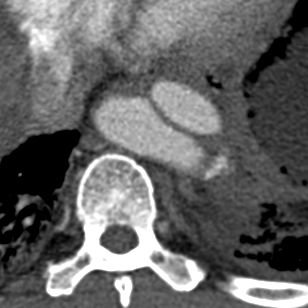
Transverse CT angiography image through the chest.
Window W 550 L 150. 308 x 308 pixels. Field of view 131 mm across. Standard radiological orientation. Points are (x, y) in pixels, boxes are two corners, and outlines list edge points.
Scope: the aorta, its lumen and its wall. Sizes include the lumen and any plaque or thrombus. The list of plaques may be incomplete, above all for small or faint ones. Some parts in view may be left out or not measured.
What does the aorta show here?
Descending aorta: (95, 81)-(247, 185)
- finding: dissected, with a true and a false lumen
- size: cut lengthwise, about 33 mm wide
- true lumen: outline (161, 81) (183, 85) (184, 89) (190, 89) (202, 96) (214, 108) (219, 128) (212, 133) (199, 133) (171, 120) (152, 98) (152, 88), near 240 HU
- false lumen: outline (112, 97) (146, 99) (163, 124) (192, 140) (199, 155) (197, 164) (184, 169) (170, 160) (140, 155) (111, 140) (100, 129) (95, 118) (103, 102), about 250 HU
- non-calcified plaque or thrombus: outline (131, 81) (149, 81) (156, 106) (190, 132) (212, 134) (222, 121) (243, 145) (247, 156) (244, 175) (231, 185) (210, 180) (229, 167) (226, 152) (213, 151) (211, 158) (198, 163) (203, 147) (163, 123) (146, 98) (111, 96) (95, 109) (105, 91)